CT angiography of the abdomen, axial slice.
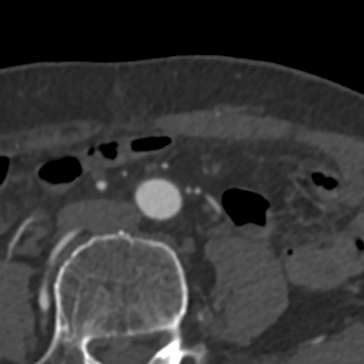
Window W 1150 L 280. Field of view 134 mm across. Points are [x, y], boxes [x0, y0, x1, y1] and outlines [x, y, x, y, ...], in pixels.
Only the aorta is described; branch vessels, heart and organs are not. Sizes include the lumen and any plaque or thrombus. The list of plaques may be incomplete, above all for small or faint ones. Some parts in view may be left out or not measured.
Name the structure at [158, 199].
Lumen of the abdominal aorta.
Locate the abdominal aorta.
Outline [147, 180, 169, 181, 179, 191, 181, 205, 171, 217, 148, 217, 138, 207, 135, 192].
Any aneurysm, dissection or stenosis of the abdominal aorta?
No aneurysm, dissection or stenosis.
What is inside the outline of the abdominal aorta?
Lumen: near 460 HU.
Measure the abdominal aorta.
Measuring 18 by 14 mm.